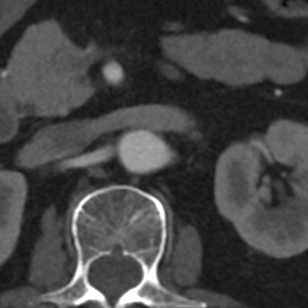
Transverse CT angiography image through the abdomen.
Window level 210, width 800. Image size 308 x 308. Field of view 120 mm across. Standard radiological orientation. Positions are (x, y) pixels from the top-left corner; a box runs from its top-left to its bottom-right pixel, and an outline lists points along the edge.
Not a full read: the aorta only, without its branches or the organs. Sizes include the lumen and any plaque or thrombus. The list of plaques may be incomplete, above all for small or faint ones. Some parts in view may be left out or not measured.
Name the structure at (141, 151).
Contrast-filled lumen of the abdominal aorta.
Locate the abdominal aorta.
Outline (134, 132) (148, 132) (164, 145) (164, 156) (148, 169) (130, 169) (121, 156) (121, 142).
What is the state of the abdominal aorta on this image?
No aneurysm, dissection or stenosis.
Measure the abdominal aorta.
17 x 15 mm.
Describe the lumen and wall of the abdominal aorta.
Contrast-filled lumen: near 300 HU.